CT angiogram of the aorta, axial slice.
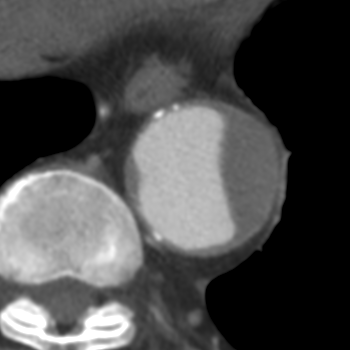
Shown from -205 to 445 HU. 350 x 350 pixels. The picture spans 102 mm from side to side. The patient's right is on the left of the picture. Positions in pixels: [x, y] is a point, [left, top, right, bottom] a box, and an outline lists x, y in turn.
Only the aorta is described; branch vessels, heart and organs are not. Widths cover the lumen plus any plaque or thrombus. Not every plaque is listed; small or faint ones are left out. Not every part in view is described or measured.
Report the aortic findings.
Aorta [127, 96, 285, 254]: aneurysm, 46 x 46 mm. Lumen: outline [176, 106, 213, 110, 223, 122, 218, 175, 234, 231, 229, 240, 217, 245, 193, 249, 174, 245, 159, 238, 159, 232, 150, 228, 139, 209, 141, 172, 134, 159, 134, 147, 139, 135, 162, 112, 172, 112], on the right side, about 260 HU. Non-calcified plaque or thrombus: [133, 177], on the right side; [252, 170], along the left wall.